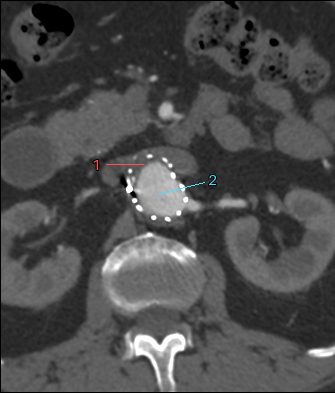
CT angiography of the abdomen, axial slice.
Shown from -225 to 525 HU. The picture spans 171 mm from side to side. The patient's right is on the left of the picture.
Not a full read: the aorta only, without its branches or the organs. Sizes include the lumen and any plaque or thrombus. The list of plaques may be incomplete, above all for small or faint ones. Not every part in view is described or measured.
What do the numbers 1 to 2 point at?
1. Non-calcified wall material in the abdominal aorta.
2. Patent lumen of the abdominal aorta.
No aneurysm, dissection or stenosis here. Non-calcified plaque or thrombus.